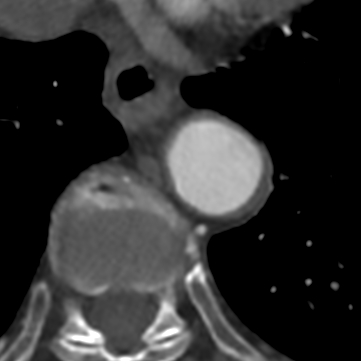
Axial CT angiogram image of the aorta.
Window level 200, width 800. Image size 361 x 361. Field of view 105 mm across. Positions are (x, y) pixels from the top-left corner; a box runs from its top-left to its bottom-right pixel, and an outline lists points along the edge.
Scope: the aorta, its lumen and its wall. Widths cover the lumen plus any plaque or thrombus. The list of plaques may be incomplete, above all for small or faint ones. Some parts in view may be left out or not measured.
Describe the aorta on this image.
Aorta: (166, 116)-(264, 214)
- finding: no aneurysm, dissection or stenosis
- size: about 28 mm across
- patent lumen: near 380 HU